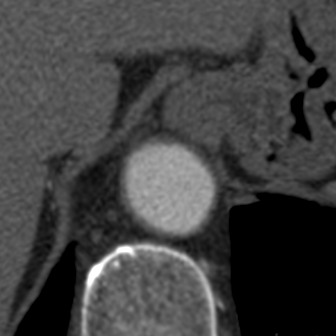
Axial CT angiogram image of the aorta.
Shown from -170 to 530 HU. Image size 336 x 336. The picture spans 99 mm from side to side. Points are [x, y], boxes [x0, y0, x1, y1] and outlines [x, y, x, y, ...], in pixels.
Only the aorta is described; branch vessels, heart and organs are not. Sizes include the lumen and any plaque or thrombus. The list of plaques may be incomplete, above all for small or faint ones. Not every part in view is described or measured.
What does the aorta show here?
Aorta outline [151, 147, 180, 147, 211, 178, 211, 202, 201, 219, 187, 231, 167, 231, 155, 226, 132, 203, 127, 186, 130, 161]: not aneurysmal, dissected or narrowed, 27 x 23 mm.